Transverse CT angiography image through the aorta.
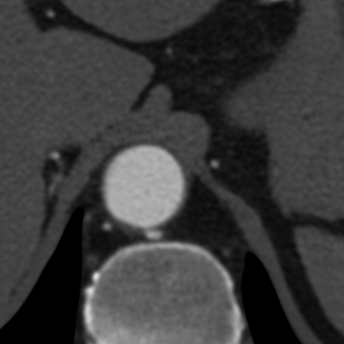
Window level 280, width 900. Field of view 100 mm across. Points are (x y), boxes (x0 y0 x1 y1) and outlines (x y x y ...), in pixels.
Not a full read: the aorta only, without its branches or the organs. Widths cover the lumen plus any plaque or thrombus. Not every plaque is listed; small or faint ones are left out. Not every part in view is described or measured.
FINDINGS
Aorta outline (139 145 165 150 179 164 183 178 176 209 153 227 120 220 106 204 108 167 125 150): single lumen, without aneurysm or stenosis, about 23 mm across.
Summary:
No aneurysm, dissection or stenosis here.